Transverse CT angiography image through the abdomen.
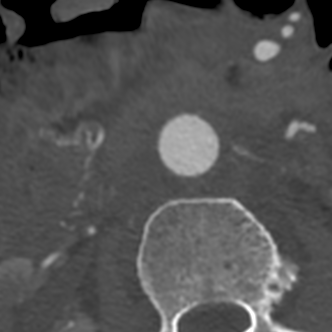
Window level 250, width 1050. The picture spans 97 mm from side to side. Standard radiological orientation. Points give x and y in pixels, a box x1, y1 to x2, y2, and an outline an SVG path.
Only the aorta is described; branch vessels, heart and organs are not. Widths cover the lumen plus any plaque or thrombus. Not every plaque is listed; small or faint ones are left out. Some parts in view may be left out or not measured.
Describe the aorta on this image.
Abdominal aorta x1=160 y1=116 x2=216 y2=174: not aneurysmal, dissected or narrowed, 18 x 17 mm.